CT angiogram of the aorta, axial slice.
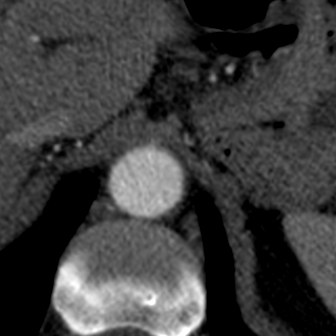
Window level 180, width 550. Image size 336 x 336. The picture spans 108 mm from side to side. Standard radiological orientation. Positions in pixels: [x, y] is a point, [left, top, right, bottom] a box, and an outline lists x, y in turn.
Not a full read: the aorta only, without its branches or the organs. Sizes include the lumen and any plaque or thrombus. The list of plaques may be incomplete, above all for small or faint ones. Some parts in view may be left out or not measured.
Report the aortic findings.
Aorta: outline [143, 146, 163, 150, 177, 161, 181, 170, 179, 199, 156, 216, 130, 214, 115, 203, 111, 193, 113, 166, 126, 153]
- finding: single lumen, without aneurysm or stenosis
- size: measuring 24 by 23 mm
- patent lumen: near 270 HU